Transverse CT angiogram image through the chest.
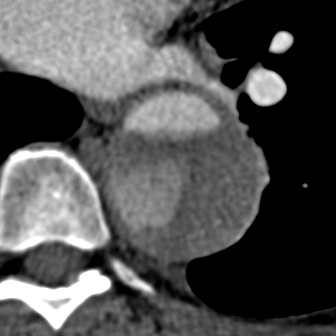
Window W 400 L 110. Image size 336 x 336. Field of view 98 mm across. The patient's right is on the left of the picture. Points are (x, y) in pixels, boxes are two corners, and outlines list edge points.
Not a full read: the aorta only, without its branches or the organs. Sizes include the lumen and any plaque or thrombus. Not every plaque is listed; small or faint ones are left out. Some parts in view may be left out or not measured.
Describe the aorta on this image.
Descending aorta (108, 91)-(261, 256): dissection, with two lumens, diameter about 46 mm. True lumen: outline (160, 91) (197, 94) (220, 122) (212, 130) (196, 130) (176, 138) (167, 132) (147, 135) (124, 130) (129, 110), along the anterior wall. False lumen: outline (162, 170) (180, 183) (176, 189) (165, 187) (167, 200) (173, 204) (172, 214) (162, 226) (145, 224) (132, 231) (115, 205) (111, 179) (115, 177) (121, 183) (137, 172) (140, 180) (149, 181) (153, 188) (164, 184) (158, 176), on the right posterior side, near 120 HU. Non-calcified wall material: (219, 185).